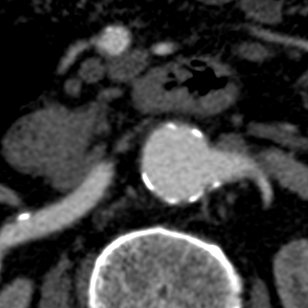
Axial CT angiogram image of the abdomen.
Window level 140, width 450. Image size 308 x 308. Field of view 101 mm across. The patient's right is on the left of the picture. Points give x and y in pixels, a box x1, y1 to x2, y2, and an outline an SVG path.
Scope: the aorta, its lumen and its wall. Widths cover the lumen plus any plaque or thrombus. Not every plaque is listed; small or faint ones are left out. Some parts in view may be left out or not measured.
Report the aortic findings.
Abdominal aorta x1=142 y1=123 x2=217 y2=202: wider than usual, measuring 27 by 25 mm. Calcified plaque: (x=147, y=182), on the right posterior side; (x=171, y=126), along the anterior wall; (x=172, y=200), on the posterior side; (x=193, y=198), along the left posterior wall; (x=197, y=133), on the left anterior side; (x=216, y=184), along the left posterior wall.